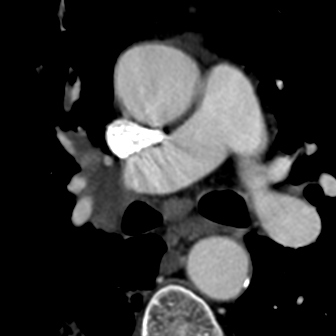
Transverse CT angiography image through the chest.
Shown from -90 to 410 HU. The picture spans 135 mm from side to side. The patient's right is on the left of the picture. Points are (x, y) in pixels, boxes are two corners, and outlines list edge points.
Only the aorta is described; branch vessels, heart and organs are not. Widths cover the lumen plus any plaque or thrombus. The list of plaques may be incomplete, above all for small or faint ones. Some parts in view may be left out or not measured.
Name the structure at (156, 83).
Lumen of the ascending aorta.
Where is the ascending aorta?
(115, 44)-(202, 126).
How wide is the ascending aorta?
Diameter about 34 mm.
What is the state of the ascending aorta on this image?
Single lumen, without aneurysm or stenosis.
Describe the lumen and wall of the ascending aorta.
Lumen: about 250 HU.
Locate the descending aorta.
(186, 235)-(252, 299).
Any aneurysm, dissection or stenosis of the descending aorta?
Single lumen, without aneurysm or stenosis.
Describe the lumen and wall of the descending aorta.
Lumen: near 250 HU. Calcified plaque: (246, 283), on the left posterior side.
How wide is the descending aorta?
27 x 26 mm.